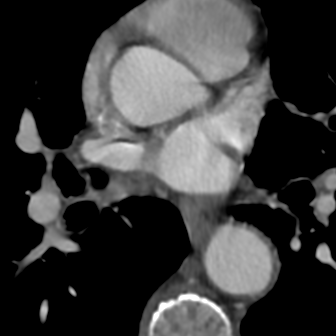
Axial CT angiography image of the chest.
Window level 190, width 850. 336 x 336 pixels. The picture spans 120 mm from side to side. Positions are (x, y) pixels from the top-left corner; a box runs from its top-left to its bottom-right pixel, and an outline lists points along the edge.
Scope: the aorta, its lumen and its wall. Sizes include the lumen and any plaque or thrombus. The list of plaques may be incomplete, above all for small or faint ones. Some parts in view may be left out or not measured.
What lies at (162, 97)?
Lumen of the proximal ascending aorta.
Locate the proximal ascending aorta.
(111, 47)-(204, 124).
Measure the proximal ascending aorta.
33 x 27 mm.
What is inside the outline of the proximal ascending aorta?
Lumen: near 340 HU.
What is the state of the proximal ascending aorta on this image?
No aneurysm, dissection or stenosis.
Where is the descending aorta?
(206, 226)-(269, 293).
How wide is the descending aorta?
About 24 mm across.
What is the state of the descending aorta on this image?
Normal.
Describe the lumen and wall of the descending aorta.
Lumen: near 330 HU.